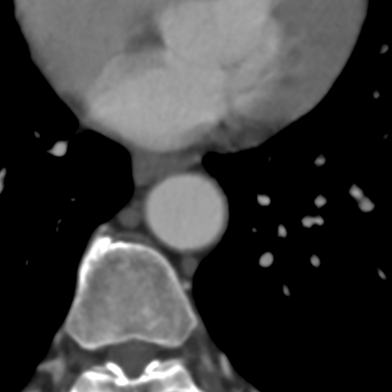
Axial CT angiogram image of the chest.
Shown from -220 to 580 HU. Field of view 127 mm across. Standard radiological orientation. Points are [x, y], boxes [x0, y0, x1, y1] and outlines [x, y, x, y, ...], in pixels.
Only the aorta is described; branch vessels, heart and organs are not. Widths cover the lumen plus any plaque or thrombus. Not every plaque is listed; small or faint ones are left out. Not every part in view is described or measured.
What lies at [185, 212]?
Contrast-filled lumen of the descending thoracic aorta.
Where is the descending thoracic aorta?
[148, 177, 221, 248].
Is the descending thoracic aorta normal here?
No aneurysm, dissection or stenosis.
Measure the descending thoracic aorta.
Measuring 25 by 23 mm.
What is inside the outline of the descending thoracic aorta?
Contrast-filled lumen: about 280 HU.